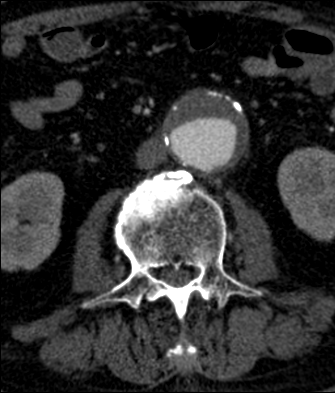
Axial CT angiography image of the abdomen.
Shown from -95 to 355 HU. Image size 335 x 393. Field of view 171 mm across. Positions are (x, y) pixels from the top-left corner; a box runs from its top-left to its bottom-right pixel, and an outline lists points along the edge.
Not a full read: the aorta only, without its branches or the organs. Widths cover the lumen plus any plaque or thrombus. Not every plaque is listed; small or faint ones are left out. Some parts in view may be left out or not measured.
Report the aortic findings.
Abdominal aorta outline (196, 90) (217, 90) (236, 101) (241, 107) (241, 113) (247, 124) (247, 141) (243, 151) (231, 165) (220, 171) (198, 172) (186, 167) (172, 154) (165, 142) (165, 121) (170, 109) (181, 97): aneurysmal, about 43 mm across. Lumen: outline (198, 118) (228, 119) (235, 126) (235, 143) (231, 156) (225, 163) (214, 165) (207, 172) (188, 164) (186, 159) (181, 160) (173, 151) (170, 141) (170, 134) (175, 128), on the posterior side. Non-calcified plaque or thrombus: outline (196, 90) (208, 90) (219, 97) (228, 97) (228, 102) (237, 114) (243, 114) (247, 124) (243, 151) (231, 165) (220, 171) (211, 170) (228, 161) (236, 143) (236, 126) (228, 118) (198, 117) (175, 127) (170, 133) (165, 131) (170, 109) (178, 110) (179, 99), on the anterior side. Wall calcification: (166, 140), on the right side; (237, 105), on the left anterior side.